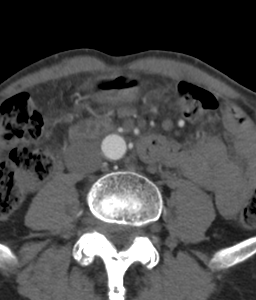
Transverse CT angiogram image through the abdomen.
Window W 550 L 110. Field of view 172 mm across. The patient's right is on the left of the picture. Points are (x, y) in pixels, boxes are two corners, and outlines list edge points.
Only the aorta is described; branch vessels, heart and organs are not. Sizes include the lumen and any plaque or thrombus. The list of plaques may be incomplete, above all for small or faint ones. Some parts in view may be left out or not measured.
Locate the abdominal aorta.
(102, 135)-(125, 158).
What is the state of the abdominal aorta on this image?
Single lumen, without aneurysm or stenosis.
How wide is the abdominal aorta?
Diameter about 16 mm.
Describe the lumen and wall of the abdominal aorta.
Lumen: about 230 HU.